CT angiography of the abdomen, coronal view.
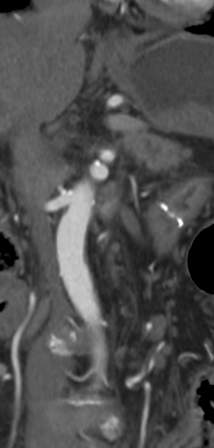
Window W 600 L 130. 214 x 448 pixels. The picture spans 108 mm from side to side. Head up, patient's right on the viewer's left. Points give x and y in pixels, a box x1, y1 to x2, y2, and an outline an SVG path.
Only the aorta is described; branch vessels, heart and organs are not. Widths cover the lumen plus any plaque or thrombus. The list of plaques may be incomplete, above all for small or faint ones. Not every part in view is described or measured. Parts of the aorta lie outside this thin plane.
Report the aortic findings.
Abdominal aorta: outline M79 185H88L92 193L91 199L95 203V206L89 208L83 232L82 261L91 284L92 300L96 306V321H87L70 295L61 275L57 250L59 227L69 209L68 193Z
- finding: not aneurysmal, dissected or narrowed
- size: only partly in this plane